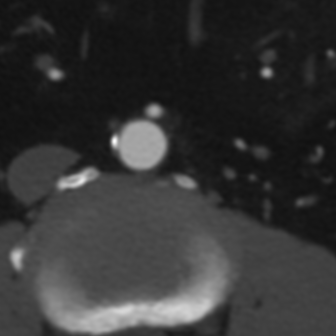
Axial CT angiography image of the abdomen.
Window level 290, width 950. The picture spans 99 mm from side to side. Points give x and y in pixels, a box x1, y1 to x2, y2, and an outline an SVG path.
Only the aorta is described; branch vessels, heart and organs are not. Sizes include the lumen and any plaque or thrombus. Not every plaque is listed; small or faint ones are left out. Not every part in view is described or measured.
Aorta:
Abdominal aorta x1=112 y1=120 x2=166 y2=169: not aneurysmal, dissected or narrowed, about 15 mm across. Contrast-filled lumen: about 420 HU. Calcified plaque: (x=114, y=141), along the right wall.
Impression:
No aneurysm, dissection or stenosis here. Atherosclerosis, with aortic wall calcification.